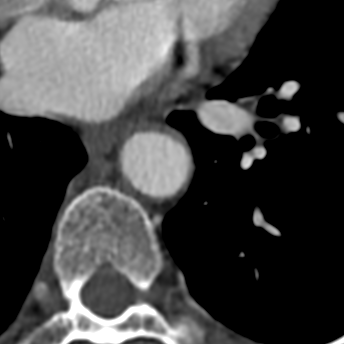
Axial CT angiogram image of the chest.
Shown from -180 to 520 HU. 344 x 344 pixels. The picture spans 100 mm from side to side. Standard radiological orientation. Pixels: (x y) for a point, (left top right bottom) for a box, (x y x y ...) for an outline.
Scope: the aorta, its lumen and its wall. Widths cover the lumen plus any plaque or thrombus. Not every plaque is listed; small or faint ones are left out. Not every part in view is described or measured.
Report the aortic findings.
Descending aorta (125 134 186 193): not aneurysmal, dissected or narrowed, 20 x 17 mm.